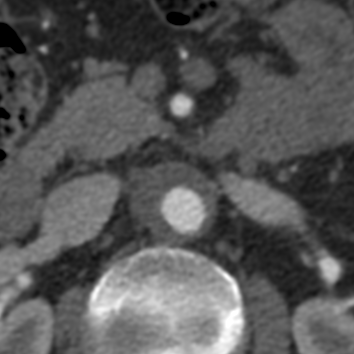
Transverse CT angiography image through the abdomen.
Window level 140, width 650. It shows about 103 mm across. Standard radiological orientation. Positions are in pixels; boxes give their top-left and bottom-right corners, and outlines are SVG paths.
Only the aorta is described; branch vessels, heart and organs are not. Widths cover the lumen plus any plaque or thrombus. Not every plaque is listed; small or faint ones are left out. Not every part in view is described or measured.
Aorta:
Abdominal aorta x1=136 y1=165 x2=213 y2=240: stenosis, diameter about 23 mm. Lumen: outline M179 187L196 193L204 205V219L194 231H178L161 212L166 193Z, on the left posterior side, taking 30% of the vessel's area. Non-calcified plaque or thrombus: (x=153, y=189), nearly circumferential.
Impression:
Stenosis of the abdominal aorta.